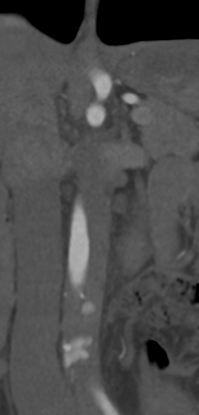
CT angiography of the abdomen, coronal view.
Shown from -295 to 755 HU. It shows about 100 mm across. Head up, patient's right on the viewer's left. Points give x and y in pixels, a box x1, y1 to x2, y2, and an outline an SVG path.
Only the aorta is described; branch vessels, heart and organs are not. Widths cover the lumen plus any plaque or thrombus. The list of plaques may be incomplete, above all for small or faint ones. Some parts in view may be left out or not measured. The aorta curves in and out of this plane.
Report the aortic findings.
Abdominal aorta x1=61 y1=177 x2=111 y2=379: dissection, up to about 20 mm wide on this picture. True lumen: (x=78, y=252), near 400 HU. Non-calcified plaque or thrombus: (x=82, y=327), about 80 HU.